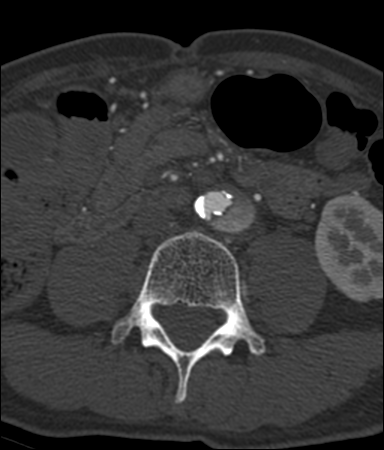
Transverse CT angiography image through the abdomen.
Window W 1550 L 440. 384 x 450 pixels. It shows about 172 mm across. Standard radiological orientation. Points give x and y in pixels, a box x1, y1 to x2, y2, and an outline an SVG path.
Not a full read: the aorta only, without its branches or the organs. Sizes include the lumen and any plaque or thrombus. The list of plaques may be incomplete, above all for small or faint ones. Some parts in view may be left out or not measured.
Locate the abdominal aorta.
Outline M210 191H232L242 200H247L252 205V221L239 231L214 228L197 212L198 198Z.
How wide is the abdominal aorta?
About 18 mm wide, cut at a slant.
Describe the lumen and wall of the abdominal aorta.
True lumen: (x=220, y=202), on the right anterior side, about 620 HU. False lumen: (x=231, y=222), on the left posterior side, near 290 HU. Calcified plaque: (x=199, y=200), on the right side; (x=217, y=212), on the right side; (x=228, y=196), along the anterior wall.
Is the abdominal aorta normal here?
Dissection.